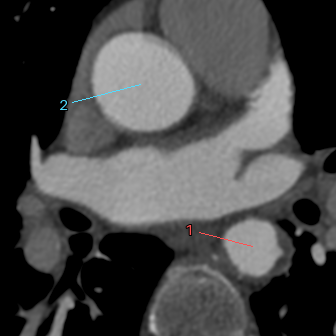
Axial CT angiogram image of the chest.
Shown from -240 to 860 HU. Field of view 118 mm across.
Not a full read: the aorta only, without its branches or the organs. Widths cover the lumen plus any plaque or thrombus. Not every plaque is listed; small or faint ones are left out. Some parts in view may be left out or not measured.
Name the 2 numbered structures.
1. Lumen of the descending thoracic aorta.
2. Lumen of the proximal ascending aorta.
No aneurysm, dissection or stenosis here.